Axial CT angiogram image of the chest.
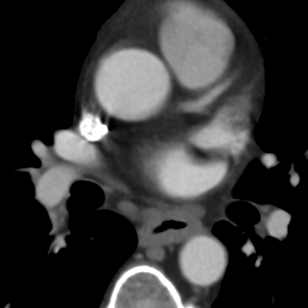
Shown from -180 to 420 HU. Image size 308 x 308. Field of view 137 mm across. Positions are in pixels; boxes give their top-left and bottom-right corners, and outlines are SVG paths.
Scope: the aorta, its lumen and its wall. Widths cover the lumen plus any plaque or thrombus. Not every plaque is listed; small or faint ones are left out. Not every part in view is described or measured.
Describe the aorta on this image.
[{"segment": "proximal ascending aorta", "location": "x1=96 y1=49 x2=168 y2=118", "finding": "single lumen, without aneurysm or stenosis", "size": "diameter about 32 mm"},
{"segment": "descending aorta", "location": "x1=181 y1=237 x2=224 y2=284", "finding": "not aneurysmal, dissected or narrowed", "size": "about 21 mm across", "contrast-filled lumen": "near 250 HU"}]